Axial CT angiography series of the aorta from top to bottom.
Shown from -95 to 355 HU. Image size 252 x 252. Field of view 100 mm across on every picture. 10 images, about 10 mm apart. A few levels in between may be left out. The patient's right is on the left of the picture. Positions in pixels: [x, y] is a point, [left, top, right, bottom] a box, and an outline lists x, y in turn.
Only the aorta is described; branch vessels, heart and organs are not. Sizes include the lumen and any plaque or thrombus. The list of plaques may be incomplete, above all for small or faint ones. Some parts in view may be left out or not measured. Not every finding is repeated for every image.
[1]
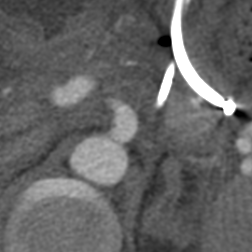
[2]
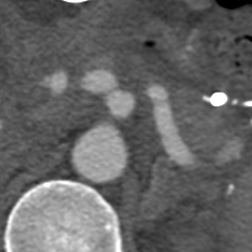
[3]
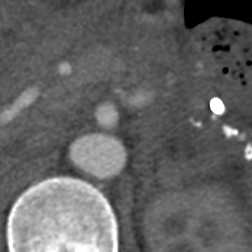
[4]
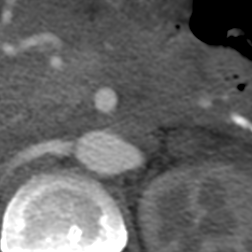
Image 2. Abdominal aorta [74, 132, 125, 180]: single lumen, without aneurysm or stenosis, 21 x 19 mm.
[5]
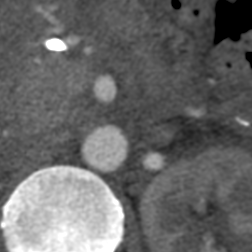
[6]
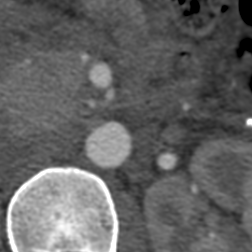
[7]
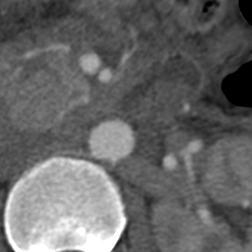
Image 6. Abdominal aorta [87, 123, 128, 166]: not aneurysmal, dissected or narrowed, diameter about 17 mm.
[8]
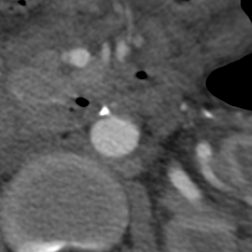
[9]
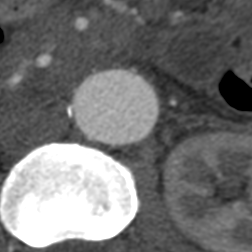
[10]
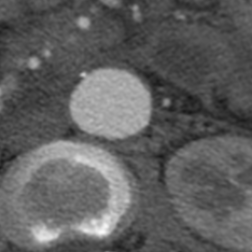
Image 10. Abdominal aorta [70, 69, 149, 138]: aneurysm, measuring 32 by 28 mm.
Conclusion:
Aneurysm of the abdominal aorta, seen from images 9 to 10, widest on image 9 (short axis about 30 mm). Calcified plaque.